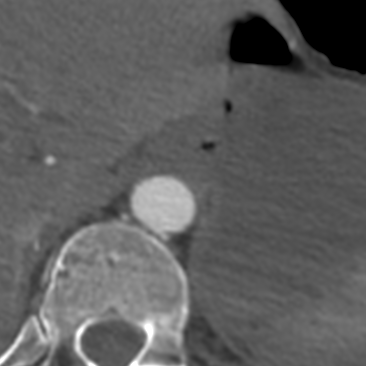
Transverse CT angiography image through the aorta.
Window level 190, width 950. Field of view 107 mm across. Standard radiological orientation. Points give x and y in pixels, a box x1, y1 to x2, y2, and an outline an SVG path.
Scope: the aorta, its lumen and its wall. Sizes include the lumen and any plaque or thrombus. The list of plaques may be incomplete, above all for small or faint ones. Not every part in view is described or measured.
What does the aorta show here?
Aorta: outline M153 177H174L193 196V216L183 229L157 233L134 212V189Z
- finding: normal
- size: measuring 19 by 16 mm